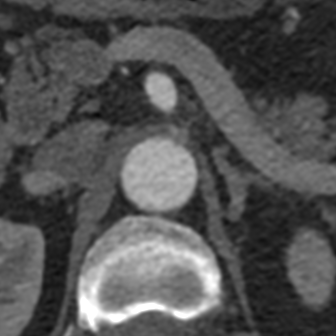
Transverse CT angiogram image through the aorta.
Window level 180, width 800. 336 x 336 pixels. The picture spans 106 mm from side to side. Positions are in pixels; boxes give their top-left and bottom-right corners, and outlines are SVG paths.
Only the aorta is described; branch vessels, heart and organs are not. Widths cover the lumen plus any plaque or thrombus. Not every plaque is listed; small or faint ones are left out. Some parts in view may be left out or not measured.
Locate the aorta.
x1=123 y1=139 x2=195 y2=208.
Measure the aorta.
Diameter about 22 mm.
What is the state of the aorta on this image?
No aneurysm, dissection or stenosis.
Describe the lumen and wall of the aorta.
Patent lumen: about 310 HU.